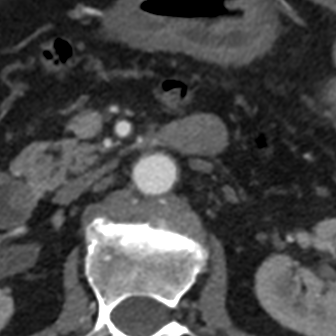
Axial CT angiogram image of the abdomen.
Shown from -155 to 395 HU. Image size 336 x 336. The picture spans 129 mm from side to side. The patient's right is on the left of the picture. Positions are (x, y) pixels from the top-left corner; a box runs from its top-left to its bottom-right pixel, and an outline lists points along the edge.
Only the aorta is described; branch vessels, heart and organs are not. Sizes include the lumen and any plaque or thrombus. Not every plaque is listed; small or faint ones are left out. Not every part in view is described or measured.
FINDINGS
Abdominal aorta (134, 155)-(175, 194): single lumen, without aneurysm or stenosis, 16 x 15 mm.
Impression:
No aneurysm, dissection or stenosis here.